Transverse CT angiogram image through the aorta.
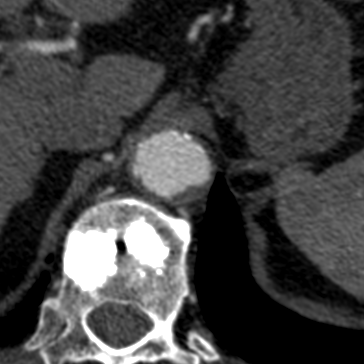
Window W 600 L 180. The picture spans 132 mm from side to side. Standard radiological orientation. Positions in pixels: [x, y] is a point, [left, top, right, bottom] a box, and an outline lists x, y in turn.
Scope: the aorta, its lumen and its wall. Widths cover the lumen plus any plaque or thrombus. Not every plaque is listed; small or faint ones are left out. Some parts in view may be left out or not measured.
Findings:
Aorta [134, 125, 212, 203]: mild dilatation, measuring 29 by 29 mm. Contrast-filled lumen: [169, 164]. Non-calcified wall material: [182, 129], on the anterior side; [189, 193], along the posterior wall; [197, 139], on the left anterior side.
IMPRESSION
Mild dilatation of the aorta. Atherosclerosis, with non-calcified plaque or thrombus.